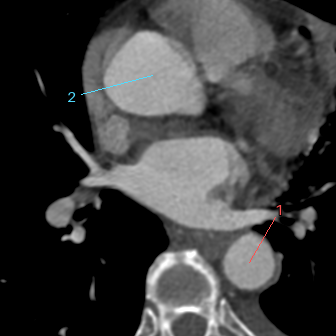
CT angiography of the chest, axial slice.
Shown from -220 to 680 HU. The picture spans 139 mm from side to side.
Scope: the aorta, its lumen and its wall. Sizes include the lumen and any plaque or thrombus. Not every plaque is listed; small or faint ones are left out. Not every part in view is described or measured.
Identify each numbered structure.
1. Lumen of the descending thoracic aorta.
2. Lumen of the proximal ascending aorta.
Borderline calibre of the proximal ascending aorta.